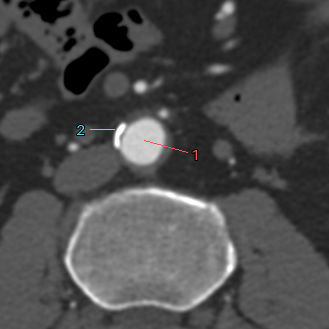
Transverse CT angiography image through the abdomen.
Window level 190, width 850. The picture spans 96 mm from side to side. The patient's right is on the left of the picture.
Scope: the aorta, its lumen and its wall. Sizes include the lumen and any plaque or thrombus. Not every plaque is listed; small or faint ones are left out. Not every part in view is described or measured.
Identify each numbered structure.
1. Patent lumen of the abdominal aorta.
2. Calcified plaque in the abdominal aorta.
No aneurysm, dissection or stenosis here. Atherosclerosis, with calcified plaque.